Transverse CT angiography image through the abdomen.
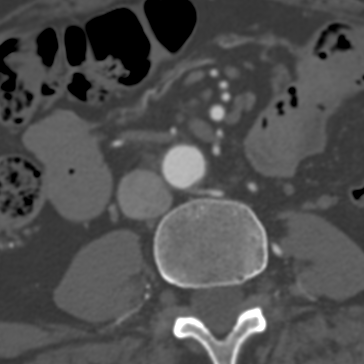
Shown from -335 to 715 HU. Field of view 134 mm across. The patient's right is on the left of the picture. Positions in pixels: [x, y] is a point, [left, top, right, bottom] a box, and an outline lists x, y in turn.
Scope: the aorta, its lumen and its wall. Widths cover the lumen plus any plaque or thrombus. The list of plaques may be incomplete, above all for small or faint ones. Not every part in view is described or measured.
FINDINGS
Abdominal aorta [162, 145, 205, 187]: single lumen, without aneurysm or stenosis, diameter about 16 mm. Lumen: near 420 HU.
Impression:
No aneurysm, dissection or stenosis here.